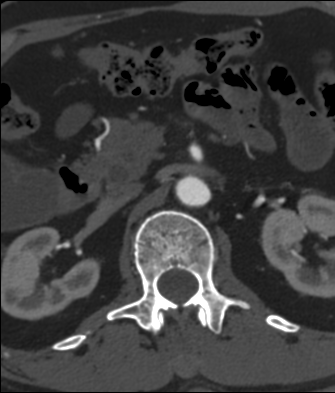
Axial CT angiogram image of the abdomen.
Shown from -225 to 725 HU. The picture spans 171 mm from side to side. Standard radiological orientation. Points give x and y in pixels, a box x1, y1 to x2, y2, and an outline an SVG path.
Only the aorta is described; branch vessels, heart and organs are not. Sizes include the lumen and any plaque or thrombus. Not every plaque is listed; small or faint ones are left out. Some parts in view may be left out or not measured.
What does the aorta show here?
Abdominal aorta: outline M186 177L199 179L209 190V199L202 205H189L178 197V182Z
- finding: no aneurysm, dissection or stenosis
- size: short axis about 14 mm (oblique cut)